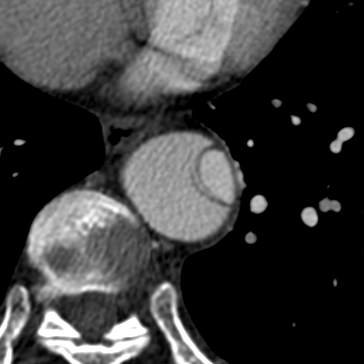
Transverse CT angiography image through the chest.
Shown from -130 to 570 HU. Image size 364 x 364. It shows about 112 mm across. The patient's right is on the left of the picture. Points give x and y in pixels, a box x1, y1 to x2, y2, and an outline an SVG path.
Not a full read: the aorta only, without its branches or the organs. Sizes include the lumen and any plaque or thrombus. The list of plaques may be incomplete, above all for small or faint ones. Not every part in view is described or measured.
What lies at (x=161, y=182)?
False lumen of the descending aorta.
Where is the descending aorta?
Outline M171 134H198L228 161L232 201L221 223L206 236L174 238L160 232L146 221L124 185V172L133 154L153 139Z.
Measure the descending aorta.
Measuring 34 by 31 mm.
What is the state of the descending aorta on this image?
Dissection.
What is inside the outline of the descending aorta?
True lumen: outline M209 150L221 152L228 161L232 176L229 203L198 187L202 181L198 172L200 159Z, on the left side. False lumen: (x=161, y=182), near 290 HU.